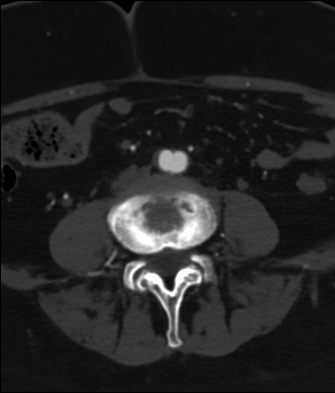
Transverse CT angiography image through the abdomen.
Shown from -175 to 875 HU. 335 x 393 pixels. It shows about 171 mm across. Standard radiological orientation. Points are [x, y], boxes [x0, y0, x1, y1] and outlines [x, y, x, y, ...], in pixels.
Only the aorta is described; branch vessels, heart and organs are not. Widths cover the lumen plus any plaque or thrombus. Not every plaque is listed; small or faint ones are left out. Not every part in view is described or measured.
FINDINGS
Abdominal aorta outline [162, 151, 182, 152, 186, 156, 185, 168, 180, 172, 162, 169, 159, 164, 159, 156]: no aneurysm, dissection or stenosis, short axis about 11 mm (oblique cut). Contrast-filled lumen: near 530 HU.
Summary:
No aneurysm, dissection or stenosis here.